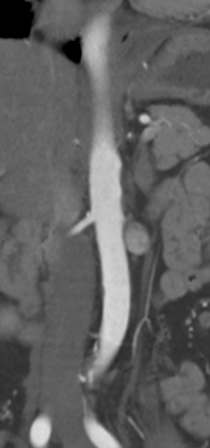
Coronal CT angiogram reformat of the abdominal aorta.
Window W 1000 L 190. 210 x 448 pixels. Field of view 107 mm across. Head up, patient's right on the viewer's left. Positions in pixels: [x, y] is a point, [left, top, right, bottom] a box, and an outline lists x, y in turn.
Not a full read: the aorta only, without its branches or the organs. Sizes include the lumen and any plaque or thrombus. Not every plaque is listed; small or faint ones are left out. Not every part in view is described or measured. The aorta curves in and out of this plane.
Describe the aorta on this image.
Aorta from the descending thoracic part to the diaphragm [83, 21, 106, 78]: single lumen, without aneurysm or stenosis, cut off-center by this plane.
Abdominal aorta outline [101, 124, 106, 124, 112, 133, 112, 143, 120, 161, 121, 237, 130, 297, 126, 329, 120, 344, 103, 368, 95, 375, 89, 375, 97, 359, 94, 351, 101, 339, 104, 305, 96, 226, 87, 214, 91, 210, 89, 163]: not aneurysmal, dissected or narrowed, only partly in this plane.